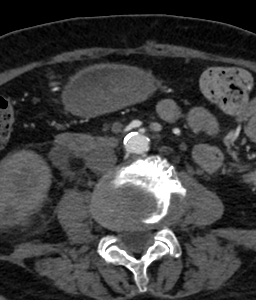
CT angiogram of the abdomen, axial slice.
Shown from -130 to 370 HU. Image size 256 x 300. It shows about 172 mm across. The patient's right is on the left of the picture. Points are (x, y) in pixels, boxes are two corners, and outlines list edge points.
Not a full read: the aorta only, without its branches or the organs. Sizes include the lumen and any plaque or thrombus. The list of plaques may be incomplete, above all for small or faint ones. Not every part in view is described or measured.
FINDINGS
Abdominal aorta (124, 131)-(149, 157): single lumen, without aneurysm or stenosis, diameter about 18 mm. Lumen: outline (140, 133) (146, 137) (148, 147) (144, 152) (129, 152) (125, 145) (132, 136), near 250 HU. Non-calcified wall material: (141, 155), on the posterior side, near 80 HU. Calcified plaque: (127, 137), along the right anterior wall; (147, 139), along the left wall.
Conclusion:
No aneurysm, dissection or stenosis here. Atherosclerosis, with calcified and non-calcified wall material.